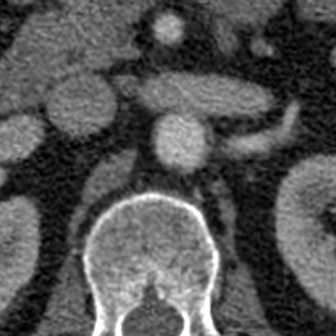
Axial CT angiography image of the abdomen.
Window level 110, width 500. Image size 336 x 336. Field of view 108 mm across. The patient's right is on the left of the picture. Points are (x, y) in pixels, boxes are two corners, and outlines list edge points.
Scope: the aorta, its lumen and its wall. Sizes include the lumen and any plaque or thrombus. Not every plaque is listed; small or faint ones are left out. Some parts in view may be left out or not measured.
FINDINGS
Abdominal aorta (152, 112)-(213, 171): single lumen, without aneurysm or stenosis, measuring 20 by 19 mm. Contrast-filled lumen: outline (183, 114) (189, 114) (203, 129) (203, 150) (197, 164) (190, 167) (174, 161) (167, 163) (158, 154) (156, 144) (162, 120).
Impression:
No aneurysm, dissection or stenosis here.